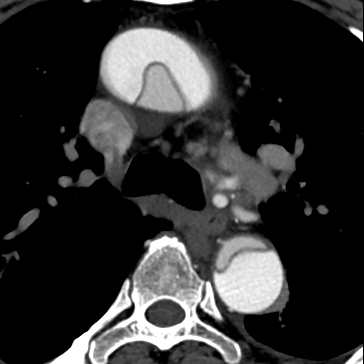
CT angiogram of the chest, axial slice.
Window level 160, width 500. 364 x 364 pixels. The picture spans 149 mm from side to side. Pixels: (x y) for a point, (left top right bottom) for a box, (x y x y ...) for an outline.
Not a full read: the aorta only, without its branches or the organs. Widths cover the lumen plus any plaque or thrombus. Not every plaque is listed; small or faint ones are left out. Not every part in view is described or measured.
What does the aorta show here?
Ascending aorta (101 28 211 110): dissection, with two lumens, about 33 mm wide, cut at a slant. True lumen: outline (155 64 167 66 173 87 182 92 183 104 180 110 158 110 137 103 142 93 136 96 135 92 137 88 145 87 143 71), on the posterior side, about 250 HU. False lumen: (127 59), near 350 HU.
Descending thoracic aorta (214 237 286 313): dissection, measuring 34 by 29 mm. True lumen: outline (235 237 252 237 260 240 264 246 253 247 253 254 240 257 240 252 235 251 227 262 217 267 215 264 223 244), on the right anterior side. False lumen: outline (269 250 276 253 283 271 280 293 271 305 255 313 230 309 215 288 214 273 221 273 225 264 235 258), near 360 HU. Non-calcified wall material: (280 301), on the left posterior side, about 100 HU.
Stanford type A dissection, since it involves the ascending aorta.